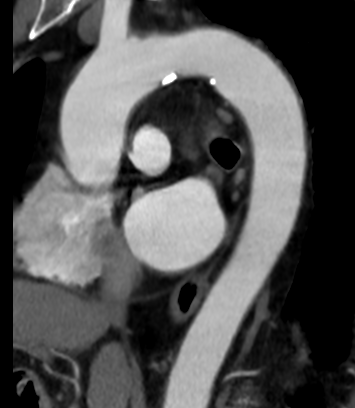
Oblique sagittal (candy-cane) CT angiogram reformat of the thoracic aorta.
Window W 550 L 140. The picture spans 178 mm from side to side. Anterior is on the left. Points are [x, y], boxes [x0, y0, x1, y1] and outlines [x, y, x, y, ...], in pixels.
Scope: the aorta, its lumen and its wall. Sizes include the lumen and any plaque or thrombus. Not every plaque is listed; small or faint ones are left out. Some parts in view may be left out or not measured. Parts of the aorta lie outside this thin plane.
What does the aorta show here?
Aorta from the ascending part to the descending thoracic part outline [195, 29, 226, 31, 277, 66, 299, 107, 305, 159, 287, 238, 230, 338, 206, 406, 164, 407, 188, 331, 242, 240, 254, 178, 251, 131, 203, 73, 179, 73, 133, 104, 113, 180, 80, 183, 66, 165, 60, 122, 68, 90, 104, 36, 146, 39]: no aneurysm, dissection or stenosis, up to about 33 mm wide on this picture. Calcified plaque: [170, 78]; [212, 81].